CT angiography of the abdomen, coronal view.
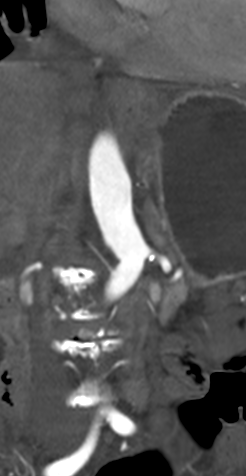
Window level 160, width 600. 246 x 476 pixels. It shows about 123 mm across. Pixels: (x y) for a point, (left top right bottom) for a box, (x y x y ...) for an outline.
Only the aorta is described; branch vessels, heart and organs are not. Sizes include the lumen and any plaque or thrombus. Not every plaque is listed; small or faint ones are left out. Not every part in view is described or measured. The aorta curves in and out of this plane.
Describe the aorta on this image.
Abdominal aorta outline (101 136 106 136 116 146 117 154 128 176 132 219 141 239 147 246 149 255 142 261 132 282 120 293 111 293 109 288 114 277 113 273 121 259 105 238 94 209 90 189 90 159): single lumen, without aneurysm or stenosis, greatest width here about 20 mm.